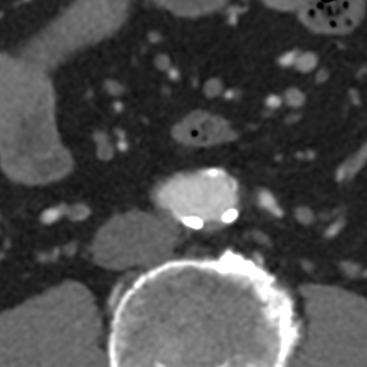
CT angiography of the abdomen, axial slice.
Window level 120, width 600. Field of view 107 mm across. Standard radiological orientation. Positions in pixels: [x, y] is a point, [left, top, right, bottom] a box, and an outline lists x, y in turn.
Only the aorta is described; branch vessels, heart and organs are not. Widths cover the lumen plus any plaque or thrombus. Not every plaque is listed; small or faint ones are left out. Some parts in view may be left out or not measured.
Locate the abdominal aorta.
[165, 168, 238, 225].
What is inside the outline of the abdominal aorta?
Lumen: outline [195, 174, 212, 180, 229, 178, 236, 201, 219, 215, 219, 220, 204, 221, 198, 213, 172, 213, 165, 203, 165, 187, 172, 180], near 260 HU. Calcified plaque: [196, 223], on the right posterior side; [213, 172], along the anterior wall; [230, 215], along the left posterior wall.
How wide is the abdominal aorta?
Short axis about 16 mm (oblique cut).
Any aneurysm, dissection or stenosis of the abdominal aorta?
Not aneurysmal, dissected or narrowed.